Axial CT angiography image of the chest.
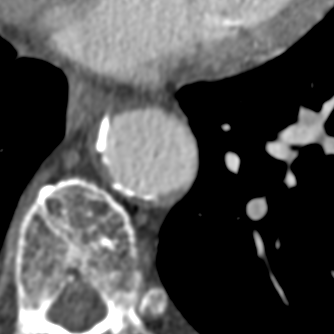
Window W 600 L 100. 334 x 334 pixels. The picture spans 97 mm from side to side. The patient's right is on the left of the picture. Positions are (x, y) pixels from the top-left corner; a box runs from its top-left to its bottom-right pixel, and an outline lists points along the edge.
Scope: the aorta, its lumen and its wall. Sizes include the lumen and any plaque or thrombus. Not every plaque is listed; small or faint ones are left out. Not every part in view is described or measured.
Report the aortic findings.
Descending thoracic aorta: (93, 109)-(196, 204)
- finding: not aneurysmal, dissected or narrowed
- size: about 29 mm across
- lumen: (136, 146), about 210 HU
- non-calcified wall material: (104, 172), on the right posterior side; (162, 198), on the left posterior side
- calcified plaque: (104, 125), on the right anterior side; (117, 186), on the posterior side